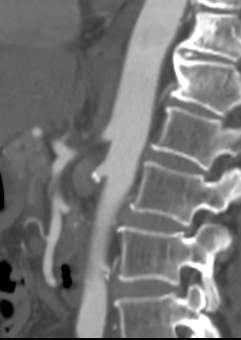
Sagittal CT angiography reformat of the abdominal aorta.
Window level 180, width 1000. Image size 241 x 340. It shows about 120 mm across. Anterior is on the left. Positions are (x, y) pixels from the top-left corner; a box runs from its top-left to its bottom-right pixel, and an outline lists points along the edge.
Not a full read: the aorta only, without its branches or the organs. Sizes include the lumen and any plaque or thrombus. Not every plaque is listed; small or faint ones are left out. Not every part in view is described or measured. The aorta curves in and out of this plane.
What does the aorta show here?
[{"segment": "aorta from the descending thoracic part to the abdominal part", "location": "outline (146, 0) (186, 2) (177, 21) (179, 30) (165, 48) (159, 64) (147, 133) (132, 181) (113, 210) (104, 233) (99, 234) (98, 215) (107, 184) (105, 162) (111, 146) (106, 127) (116, 110) (134, 28)", "finding": "single lumen, without aneurysm or stenosis", "size": "greatest width here about 20 mm"},
{"segment": "abdominal aorta", "location": "outline (95, 249) (100, 250) (103, 263) (108, 267) (106, 271) (100, 272) (108, 277) (101, 336) (80, 337) (78, 336) (79, 315) (85, 298) (87, 280) (93, 273)", "finding": "single lumen, without aneurysm or stenosis", "size": "up to about 12 mm wide on this picture"}]